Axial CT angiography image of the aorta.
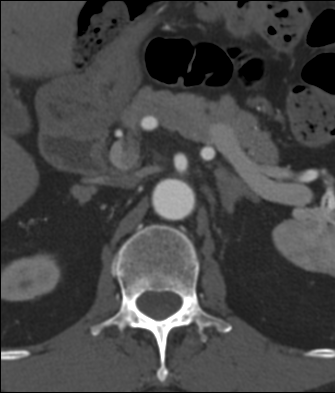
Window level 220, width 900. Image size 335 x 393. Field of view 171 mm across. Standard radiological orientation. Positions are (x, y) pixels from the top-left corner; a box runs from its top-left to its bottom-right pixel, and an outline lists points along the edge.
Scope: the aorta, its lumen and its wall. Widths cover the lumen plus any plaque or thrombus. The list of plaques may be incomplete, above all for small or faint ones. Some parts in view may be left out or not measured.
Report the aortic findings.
Aorta (152, 178)-(194, 219): no aneurysm, dissection or stenosis, diameter about 22 mm.